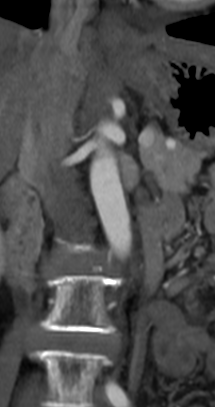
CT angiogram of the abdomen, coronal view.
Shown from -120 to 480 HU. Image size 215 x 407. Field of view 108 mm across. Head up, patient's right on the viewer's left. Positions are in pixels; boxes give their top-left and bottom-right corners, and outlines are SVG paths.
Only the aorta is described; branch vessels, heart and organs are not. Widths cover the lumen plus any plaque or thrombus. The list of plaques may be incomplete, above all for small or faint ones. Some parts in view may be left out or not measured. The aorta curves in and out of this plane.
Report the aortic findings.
Abdominal aorta outline M101 120L112 121L118 140V142L108 144L116 159L129 212L131 245L126 257H116L112 253L90 185V167L95 154L85 149L88 141L99 137L95 136L97 132L93 129Z: single lumen, without aneurysm or stenosis, only partly in this plane.